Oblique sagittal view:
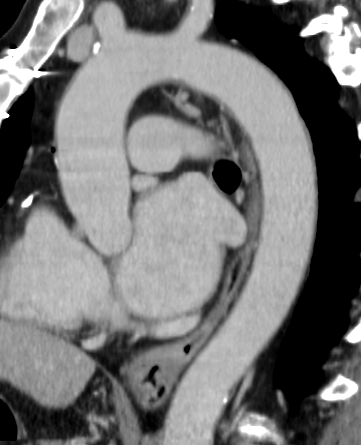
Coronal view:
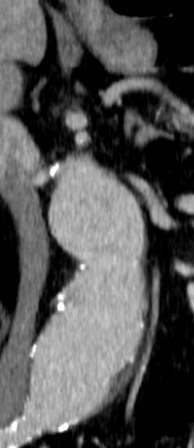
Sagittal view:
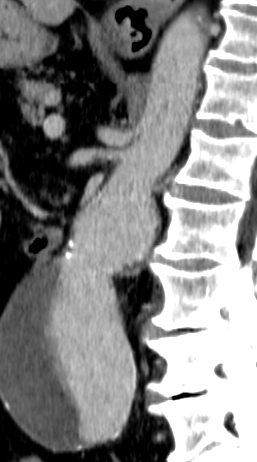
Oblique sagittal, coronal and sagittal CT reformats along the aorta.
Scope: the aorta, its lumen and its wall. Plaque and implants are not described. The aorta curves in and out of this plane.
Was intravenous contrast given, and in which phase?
Contrast-enhanced, venous phase. The aortic blood measures about 170 HU.